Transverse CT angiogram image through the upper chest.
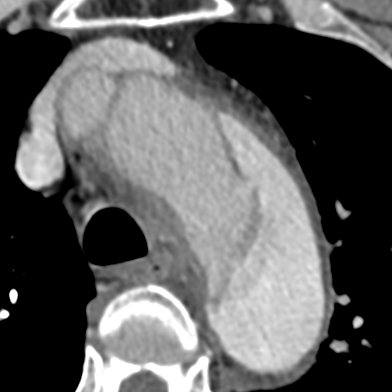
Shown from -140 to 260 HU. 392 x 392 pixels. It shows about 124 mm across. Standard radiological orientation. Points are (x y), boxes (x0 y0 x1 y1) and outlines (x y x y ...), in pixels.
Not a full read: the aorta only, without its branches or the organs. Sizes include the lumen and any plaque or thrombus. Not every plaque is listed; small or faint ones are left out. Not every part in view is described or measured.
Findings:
Aortic arch outline (149 81 175 87 185 98 209 111 236 119 283 166 302 197 315 236 323 303 313 345 291 367 257 371 225 350 208 320 210 294 206 269 185 236 181 217 162 196 134 181 111 156 109 132 113 124): dissected, with a true and a false lumen, seen along its length, about 38 mm in width. True lumen: outline (149 81 211 112 230 170 254 202 243 240 234 244 241 259 214 296 208 293 206 267 191 248 176 210 139 177 132 179 120 156 111 156 113 124 124 121 121 114 136 103), about 130 HU. False lumen: outline (220 113 246 127 283 166 302 197 315 236 323 288 319 326 308 337 308 350 285 369 246 367 225 350 208 320 208 309 221 301 261 221 257 192 243 184 246 178), near 180 HU.
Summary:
Dissection of the aortic arch.